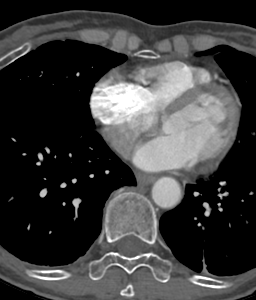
CT angiography of the chest, axial slice.
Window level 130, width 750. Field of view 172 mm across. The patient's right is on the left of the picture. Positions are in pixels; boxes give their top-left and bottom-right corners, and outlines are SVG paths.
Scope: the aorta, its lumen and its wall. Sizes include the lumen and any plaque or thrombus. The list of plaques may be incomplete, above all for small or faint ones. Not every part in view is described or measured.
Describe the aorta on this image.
Descending aorta x1=152 y1=176 x2=181 y2=207: single lumen, without aneurysm or stenosis, diameter about 21 mm.